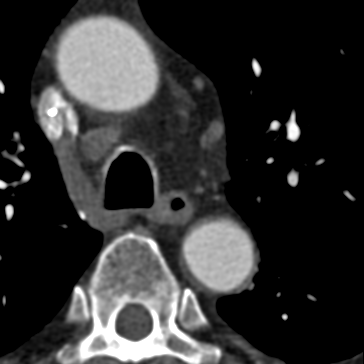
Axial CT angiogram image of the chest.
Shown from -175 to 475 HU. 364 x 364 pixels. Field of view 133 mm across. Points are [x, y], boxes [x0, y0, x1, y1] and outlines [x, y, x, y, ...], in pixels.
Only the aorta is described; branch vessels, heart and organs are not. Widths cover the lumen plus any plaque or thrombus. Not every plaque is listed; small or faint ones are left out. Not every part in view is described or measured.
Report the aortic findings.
Ascending aorta: [58, 19, 156, 109]
- finding: borderline in width, below aneurysm size; no dissection or stenosis
- size: measuring 38 by 32 mm
Descending aorta: [183, 222, 251, 291]
- finding: single lumen, without aneurysm or stenosis
- size: diameter about 26 mm